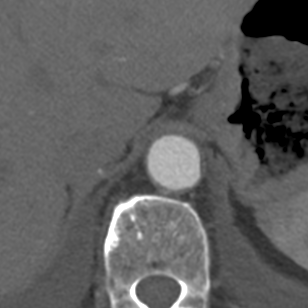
CT angiogram of the aorta, axial slice.
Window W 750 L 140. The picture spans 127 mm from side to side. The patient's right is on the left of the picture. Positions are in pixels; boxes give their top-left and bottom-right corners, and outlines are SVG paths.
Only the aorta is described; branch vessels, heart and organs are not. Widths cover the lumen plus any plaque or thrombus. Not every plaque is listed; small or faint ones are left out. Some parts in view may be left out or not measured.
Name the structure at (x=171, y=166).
Contrast-filled lumen of the aorta.
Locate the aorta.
Outline M163 137H181L196 149L197 177L191 185H163L151 173L148 165L150 150Z.
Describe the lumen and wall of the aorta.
Contrast-filled lumen: about 290 HU.
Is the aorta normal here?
No aneurysm, dissection or stenosis.
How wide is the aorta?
Measuring 22 by 20 mm.